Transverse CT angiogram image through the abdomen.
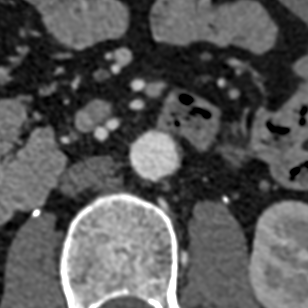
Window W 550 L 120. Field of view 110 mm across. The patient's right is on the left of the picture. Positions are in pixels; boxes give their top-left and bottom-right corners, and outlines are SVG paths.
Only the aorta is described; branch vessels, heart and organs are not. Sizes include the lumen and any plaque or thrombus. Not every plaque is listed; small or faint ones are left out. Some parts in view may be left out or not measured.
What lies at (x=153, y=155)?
Contrast-filled lumen of the abdominal aorta.
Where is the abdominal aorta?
x1=131 y1=132 x2=181 y2=178.
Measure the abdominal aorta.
Measuring 18 by 16 mm.
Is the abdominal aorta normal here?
Not aneurysmal, dissected or narrowed.
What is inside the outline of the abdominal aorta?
Contrast-filled lumen: about 260 HU.